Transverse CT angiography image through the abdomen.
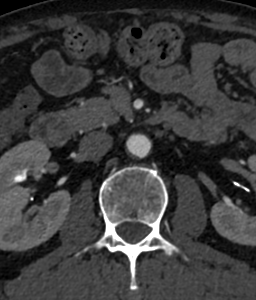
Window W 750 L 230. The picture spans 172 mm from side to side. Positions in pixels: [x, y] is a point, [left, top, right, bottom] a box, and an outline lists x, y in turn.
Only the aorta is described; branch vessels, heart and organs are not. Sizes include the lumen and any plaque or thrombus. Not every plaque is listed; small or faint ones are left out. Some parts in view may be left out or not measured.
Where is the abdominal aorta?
[125, 134, 150, 158].
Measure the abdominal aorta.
Measuring 17 by 17 mm.
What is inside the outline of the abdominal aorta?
Contrast-filled lumen: near 340 HU.
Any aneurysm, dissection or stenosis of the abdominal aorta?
No aneurysm, dissection or stenosis.